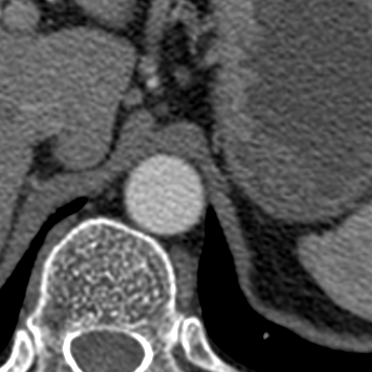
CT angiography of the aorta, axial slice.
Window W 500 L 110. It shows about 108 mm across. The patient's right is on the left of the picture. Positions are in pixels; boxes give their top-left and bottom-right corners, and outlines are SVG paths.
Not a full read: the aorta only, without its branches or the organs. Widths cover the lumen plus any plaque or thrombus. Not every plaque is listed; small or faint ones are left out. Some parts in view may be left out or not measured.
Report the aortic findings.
Aorta: outline M157 155L180 159L197 174L202 188V208L178 232H153L127 209L131 174L146 159Z
- finding: no aneurysm, dissection or stenosis
- size: measuring 23 by 22 mm
- patent lumen: about 200 HU